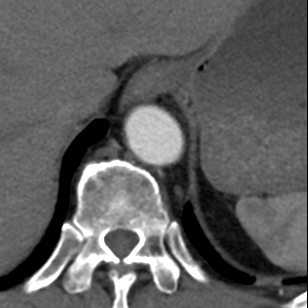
Transverse CT angiogram image through the aorta.
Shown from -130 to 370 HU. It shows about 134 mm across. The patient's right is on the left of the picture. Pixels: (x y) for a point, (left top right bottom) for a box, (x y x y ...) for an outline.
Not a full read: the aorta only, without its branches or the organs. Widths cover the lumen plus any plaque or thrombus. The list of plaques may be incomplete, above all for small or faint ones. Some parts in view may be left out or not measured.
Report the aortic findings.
[{"segment": "aorta", "location": "(127 107 181 163)", "finding": "single lumen, without aneurysm or stenosis", "size": "about 22 mm wide, cut at a slant"}]